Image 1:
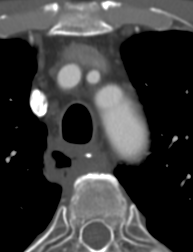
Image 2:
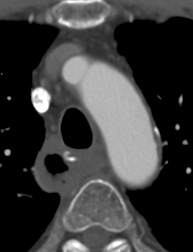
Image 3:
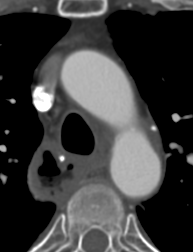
Axial CT angiography series of the aorta from top to bottom.
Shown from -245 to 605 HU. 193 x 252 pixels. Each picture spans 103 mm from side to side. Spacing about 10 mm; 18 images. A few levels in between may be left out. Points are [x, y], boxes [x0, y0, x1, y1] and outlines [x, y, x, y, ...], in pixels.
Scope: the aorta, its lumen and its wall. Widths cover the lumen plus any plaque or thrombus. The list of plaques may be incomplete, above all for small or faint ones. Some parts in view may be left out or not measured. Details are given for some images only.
Image 1. Aortic arch [101, 86, 144, 158]: single lumen, without aneurysm or stenosis, seen along its length, about 19 mm in width.
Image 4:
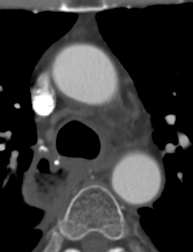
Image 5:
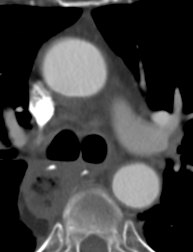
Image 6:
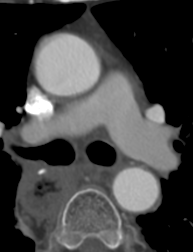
Image 5. Ascending aorta [43, 38, 105, 96]: not aneurysmal, dissected or narrowed, diameter about 33 mm. Descending aorta [112, 164, 159, 207]: single lumen, without aneurysm or stenosis, diameter about 25 mm.
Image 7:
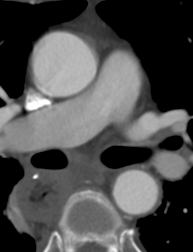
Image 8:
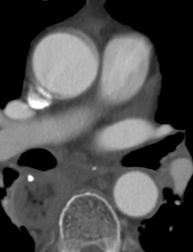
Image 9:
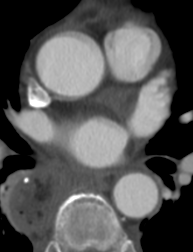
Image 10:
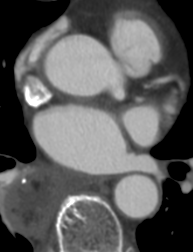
Image 10. Proximal ascending aorta [44, 36, 122, 95]: not aneurysmal, dissected or narrowed, about 31 mm wide, cut at a slant. Descending aorta [115, 175, 156, 217]: not aneurysmal, dissected or narrowed, 24 x 22 mm.
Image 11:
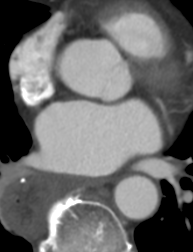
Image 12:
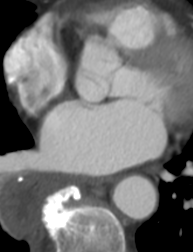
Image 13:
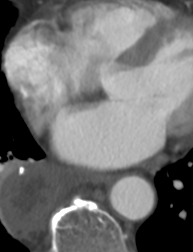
Image 12. Descending aorta [113, 176, 155, 218]: not aneurysmal, dissected or narrowed, measuring 23 by 22 mm.
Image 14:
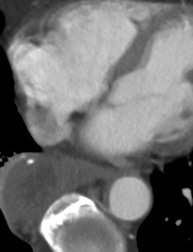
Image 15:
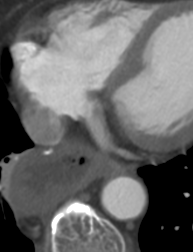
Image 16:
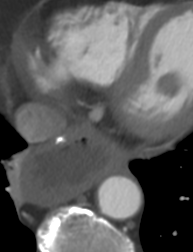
Image 15. Descending aorta [102, 176, 144, 218]: no aneurysm, dissection or stenosis, 23 x 22 mm.
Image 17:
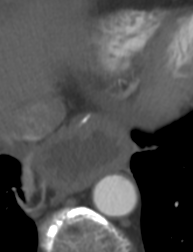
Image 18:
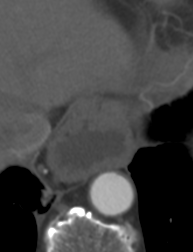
Image 18. Aorta [91, 172, 131, 214]: no aneurysm, dissection or stenosis, about 22 mm across.
Summary:
Borderline calibre of the ascending aorta, seen on image 8. No dissection or stenosis on these images.